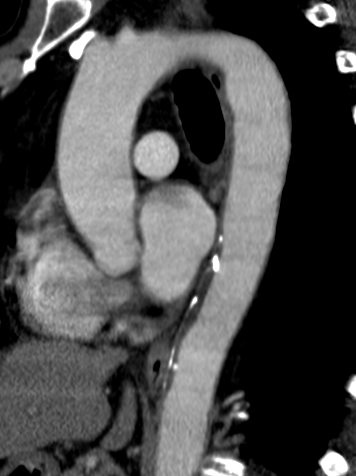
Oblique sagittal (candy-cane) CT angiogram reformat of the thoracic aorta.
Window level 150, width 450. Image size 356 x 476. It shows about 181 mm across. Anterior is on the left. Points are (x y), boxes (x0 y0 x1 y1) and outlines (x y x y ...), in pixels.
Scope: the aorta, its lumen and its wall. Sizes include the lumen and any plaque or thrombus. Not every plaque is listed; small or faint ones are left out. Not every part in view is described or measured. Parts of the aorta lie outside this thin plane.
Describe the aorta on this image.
Aorta from the ascending part to the descending thoracic part (58 32 291 475): mild dilatation in the descending part. Non-calcified wall material: outline (210 270 215 273 203 307 196 322 178 346 177 333 184 325 185 317 188 315 187 310 194 306 199 299 204 275); outline (208 410 211 411 212 416 212 435 207 440 210 442 209 445 203 445 201 442 204 439); outline (231 121 234 130 234 155 232 172 227 173 227 123). Wall calcification: (170 362); (175 366); (194 300); (215 261); (221 238).